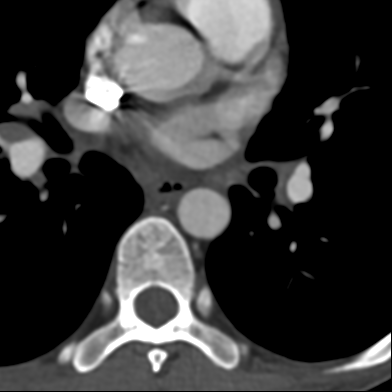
Axial CT angiography image of the chest.
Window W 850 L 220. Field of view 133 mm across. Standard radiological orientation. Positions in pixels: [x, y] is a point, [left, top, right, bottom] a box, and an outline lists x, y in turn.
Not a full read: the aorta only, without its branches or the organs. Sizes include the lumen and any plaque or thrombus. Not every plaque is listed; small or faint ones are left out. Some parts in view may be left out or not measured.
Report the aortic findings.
Descending aorta [179, 189, 229, 237]: normal, 17 x 16 mm.